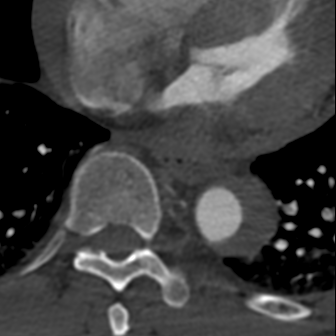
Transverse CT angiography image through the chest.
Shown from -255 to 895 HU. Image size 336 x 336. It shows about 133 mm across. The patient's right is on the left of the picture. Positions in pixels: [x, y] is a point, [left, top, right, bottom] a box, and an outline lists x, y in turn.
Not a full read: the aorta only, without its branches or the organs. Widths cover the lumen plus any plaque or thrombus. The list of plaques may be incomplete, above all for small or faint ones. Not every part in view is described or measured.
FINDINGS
Descending thoracic aorta [196, 177, 276, 254]: non-enhancing thickening of the wall that narrows the lumen, about 31 mm across. Lumen: outline [211, 187, 230, 190, 242, 207, 242, 220, 237, 230, 222, 242, 210, 242, 201, 233, 196, 221, 199, 198], along the right wall, taking 40% of the vessel's area. Wall thickening: outline [238, 177, 250, 177, 269, 192, 276, 209, 276, 226, 268, 243, 257, 252, 225, 254, 221, 245, 225, 239, 238, 232, 247, 217, 243, 199, 231, 185], on the left side.
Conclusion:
Non-enhancing wall thickening of the descending thoracic aorta.